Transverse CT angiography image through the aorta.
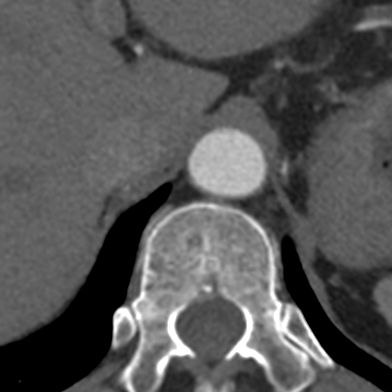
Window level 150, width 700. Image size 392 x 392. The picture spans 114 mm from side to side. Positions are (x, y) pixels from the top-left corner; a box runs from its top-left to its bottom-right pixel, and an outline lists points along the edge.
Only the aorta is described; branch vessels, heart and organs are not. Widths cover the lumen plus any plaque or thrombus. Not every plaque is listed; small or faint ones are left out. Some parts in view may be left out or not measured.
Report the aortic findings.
Aorta outline (215, 131) (238, 131) (260, 148) (264, 173) (250, 192) (219, 194) (206, 190) (192, 176) (189, 159) (196, 145): unremarkable, 22 x 19 mm.